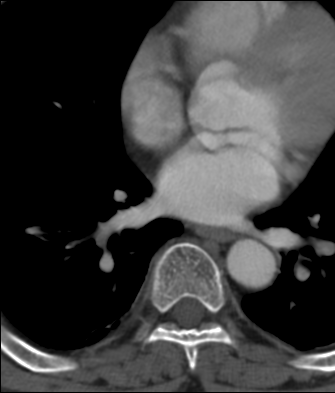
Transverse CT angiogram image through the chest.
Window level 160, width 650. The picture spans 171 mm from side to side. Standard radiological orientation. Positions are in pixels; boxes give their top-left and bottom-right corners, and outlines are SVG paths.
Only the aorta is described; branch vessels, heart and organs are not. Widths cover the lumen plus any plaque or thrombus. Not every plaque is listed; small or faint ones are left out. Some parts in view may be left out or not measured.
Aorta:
Descending thoracic aorta x1=228 y1=241 x2=274 y2=283: no aneurysm, dissection or stenosis, measuring 24 by 21 mm. Patent lumen: about 230 HU.
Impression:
No aneurysm, dissection or stenosis here.